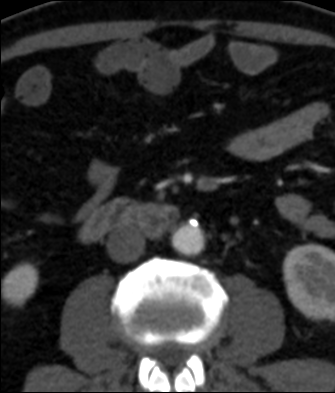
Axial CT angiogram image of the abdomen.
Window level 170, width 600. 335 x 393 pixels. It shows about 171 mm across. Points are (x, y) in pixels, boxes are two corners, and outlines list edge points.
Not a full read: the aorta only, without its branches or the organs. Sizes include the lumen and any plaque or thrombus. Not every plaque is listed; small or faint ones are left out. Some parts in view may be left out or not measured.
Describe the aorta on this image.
Abdominal aorta (173, 219)-(202, 253): not aneurysmal, dissected or narrowed, measuring 18 by 15 mm. Patent lumen: near 260 HU. Wall calcification: (193, 222), along the anterior wall.